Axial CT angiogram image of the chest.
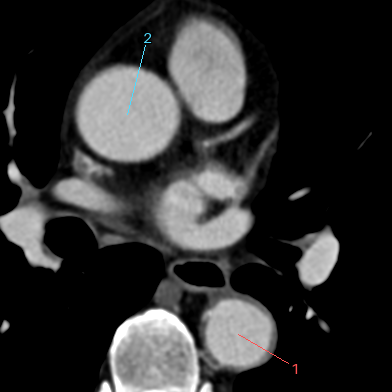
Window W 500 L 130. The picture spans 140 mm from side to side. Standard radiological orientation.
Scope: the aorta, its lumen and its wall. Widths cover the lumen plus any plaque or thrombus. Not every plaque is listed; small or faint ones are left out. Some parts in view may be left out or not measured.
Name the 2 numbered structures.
1. Patent lumen of the descending aorta.
2. Patent lumen of the ascending aorta.
No aneurysm, dissection or stenosis here.